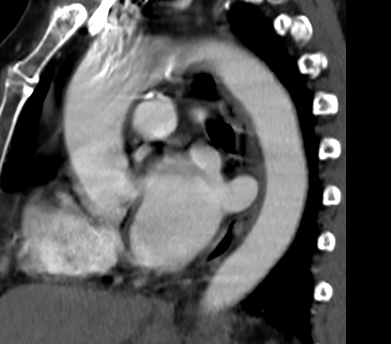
Oblique sagittal (candy-cane) CT angiogram reformat of the thoracic aorta.
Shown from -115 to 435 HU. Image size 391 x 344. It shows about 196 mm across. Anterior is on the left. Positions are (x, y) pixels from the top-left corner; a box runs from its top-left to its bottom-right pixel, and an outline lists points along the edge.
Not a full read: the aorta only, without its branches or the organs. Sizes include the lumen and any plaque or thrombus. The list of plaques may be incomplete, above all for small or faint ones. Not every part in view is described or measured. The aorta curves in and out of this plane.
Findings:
Aorta from the ascending part to the descending thoracic part (64, 26)-(306, 313): not aneurysmal, dissected or narrowed, up to about 33 mm wide on this picture. Wall calcification: (167, 73).
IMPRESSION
No aneurysm, dissection or stenosis here. Atherosclerosis, with calcified plaque.